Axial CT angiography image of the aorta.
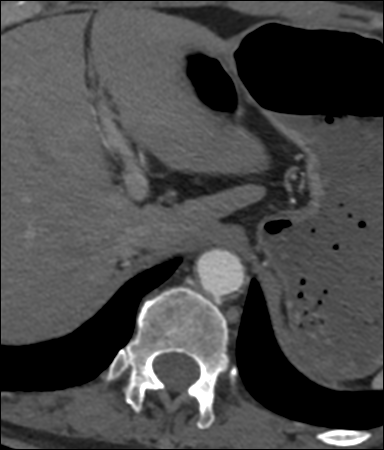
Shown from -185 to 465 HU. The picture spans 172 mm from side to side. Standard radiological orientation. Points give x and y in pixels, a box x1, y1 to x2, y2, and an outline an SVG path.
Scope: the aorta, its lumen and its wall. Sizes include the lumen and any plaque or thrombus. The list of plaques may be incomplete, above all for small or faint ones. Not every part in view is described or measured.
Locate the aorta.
x1=198 y1=251 x2=246 y2=299.
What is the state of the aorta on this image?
No aneurysm, dissection or stenosis.
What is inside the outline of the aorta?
Patent lumen: about 250 HU. Non-calcified plaque or thrombus: (x=233, y=294), along the left posterior wall, about 50 HU.
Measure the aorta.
24 x 21 mm.